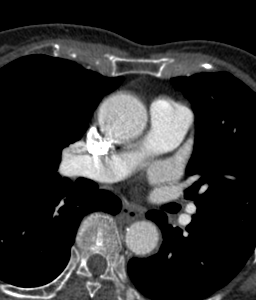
CT angiography of the chest, axial slice.
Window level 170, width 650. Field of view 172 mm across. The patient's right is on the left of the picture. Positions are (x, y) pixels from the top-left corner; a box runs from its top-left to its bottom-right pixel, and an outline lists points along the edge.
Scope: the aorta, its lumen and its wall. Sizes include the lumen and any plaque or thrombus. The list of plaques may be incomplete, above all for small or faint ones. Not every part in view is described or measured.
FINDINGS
Proximal ascending aorta (98, 93)-(146, 143): not aneurysmal, dissected or narrowed, about 34 mm across.
Descending thoracic aorta (126, 222)-(157, 253): not aneurysmal, dissected or narrowed, about 22 mm across. Patent lumen: about 290 HU. Wall calcification: (128, 229), on the right anterior side.
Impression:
No aneurysm, dissection or stenosis here. Atherosclerosis, with aortic wall calcification.